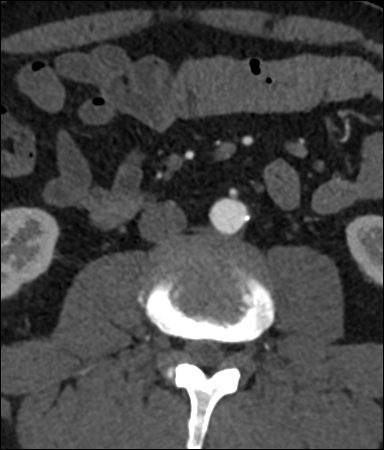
CT angiogram of the abdomen, axial slice.
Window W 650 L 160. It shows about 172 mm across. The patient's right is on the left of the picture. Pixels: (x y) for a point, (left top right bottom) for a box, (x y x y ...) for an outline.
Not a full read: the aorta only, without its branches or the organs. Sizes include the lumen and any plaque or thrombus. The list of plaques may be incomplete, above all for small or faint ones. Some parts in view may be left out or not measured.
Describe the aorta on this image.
Abdominal aorta: (212 200 248 231)
- finding: no aneurysm, dissection or stenosis
- size: measuring 16 by 14 mm
- wall calcification: (246 218), along the left wall